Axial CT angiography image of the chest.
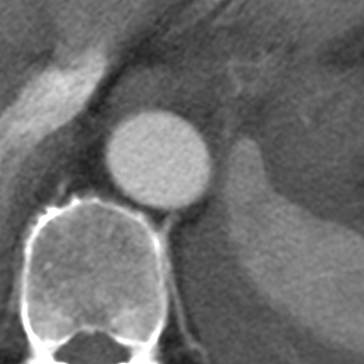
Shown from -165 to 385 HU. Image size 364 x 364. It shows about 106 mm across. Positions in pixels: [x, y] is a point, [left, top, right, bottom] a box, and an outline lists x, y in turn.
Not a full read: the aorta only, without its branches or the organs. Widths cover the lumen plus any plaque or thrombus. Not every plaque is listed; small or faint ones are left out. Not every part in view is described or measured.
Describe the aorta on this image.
Descending thoracic aorta [107, 110, 209, 208]: not aneurysmal, dissected or narrowed, diameter about 29 mm. Contrast-filled lumen: about 230 HU.